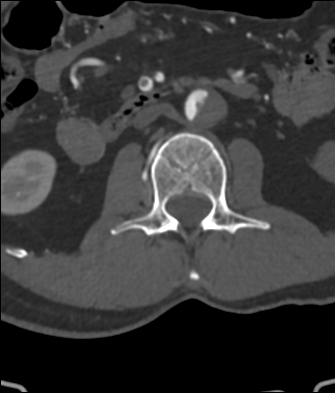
CT angiography of the abdomen, axial slice.
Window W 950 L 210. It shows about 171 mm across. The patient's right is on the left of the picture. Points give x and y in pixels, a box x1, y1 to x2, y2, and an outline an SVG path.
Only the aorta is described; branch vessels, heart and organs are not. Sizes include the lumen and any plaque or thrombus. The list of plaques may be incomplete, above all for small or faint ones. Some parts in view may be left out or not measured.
Aorta:
Abdominal aorta x1=185 y1=89 x2=226 y2=126: dissection, with two lumens, measuring 22 by 19 mm. True lumen: outline M196 90H204L207 93L201 102L198 101L195 104L197 111L189 120L185 112V105L190 94Z, on the right anterior side. False lumen: (x=212, y=110), on the left posterior side, about 70 HU.
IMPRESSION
Dissection of the abdominal aorta.